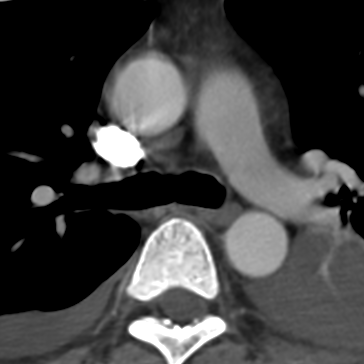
Transverse CT angiogram image through the chest.
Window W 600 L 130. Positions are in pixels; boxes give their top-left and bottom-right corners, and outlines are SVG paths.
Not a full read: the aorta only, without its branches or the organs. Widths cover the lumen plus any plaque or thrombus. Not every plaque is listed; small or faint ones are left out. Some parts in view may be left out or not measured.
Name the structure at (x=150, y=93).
Contrast-filled lumen of the ascending aorta.
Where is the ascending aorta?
x1=114 y1=56 x2=184 y2=128.
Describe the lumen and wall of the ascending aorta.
Contrast-filled lumen: near 230 HU.
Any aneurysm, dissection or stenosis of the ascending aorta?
Single lumen, without aneurysm or stenosis.
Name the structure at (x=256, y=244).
Contrast-filled lumen of the descending aorta.
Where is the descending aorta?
x1=228 y1=214 x2=284 y2=275.
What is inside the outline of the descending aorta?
Contrast-filled lumen: about 220 HU.
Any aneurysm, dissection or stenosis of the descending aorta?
Single lumen, without aneurysm or stenosis.